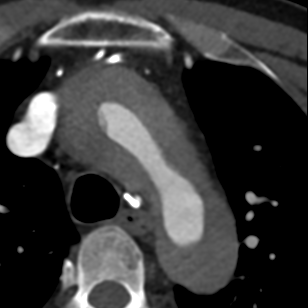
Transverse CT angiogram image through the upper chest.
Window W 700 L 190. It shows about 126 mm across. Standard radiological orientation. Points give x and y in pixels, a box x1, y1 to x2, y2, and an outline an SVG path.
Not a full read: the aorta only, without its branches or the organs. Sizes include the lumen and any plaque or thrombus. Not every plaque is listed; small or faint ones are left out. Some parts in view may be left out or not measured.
FINDINGS
Aortic arch outline M102 63L126 66L159 91L170 105L204 166L234 207L237 220L234 275L215 290L191 292L175 279L161 259L148 201L123 181L91 166L63 141L58 125L60 86L78 69Z: dissection, with two lumens, seen along its length, about 41 mm in width. True lumen: (x=183, y=214). False lumen: (x=206, y=264), near 90 HU.
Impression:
Dissection of the aortic arch.